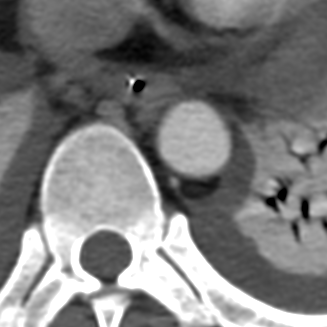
CT angiogram of the chest, axial slice.
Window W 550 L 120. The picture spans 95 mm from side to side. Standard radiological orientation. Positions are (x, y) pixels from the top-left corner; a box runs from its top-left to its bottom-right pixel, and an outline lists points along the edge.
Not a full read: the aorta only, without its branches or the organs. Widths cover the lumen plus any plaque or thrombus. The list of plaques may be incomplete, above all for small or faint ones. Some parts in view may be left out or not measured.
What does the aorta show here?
Descending thoracic aorta (159, 103)-(227, 174): normal, 22 x 20 mm. Lumen: near 230 HU.